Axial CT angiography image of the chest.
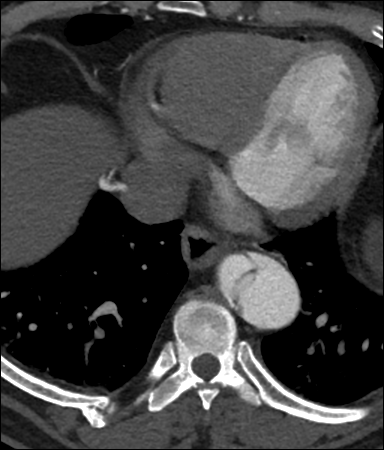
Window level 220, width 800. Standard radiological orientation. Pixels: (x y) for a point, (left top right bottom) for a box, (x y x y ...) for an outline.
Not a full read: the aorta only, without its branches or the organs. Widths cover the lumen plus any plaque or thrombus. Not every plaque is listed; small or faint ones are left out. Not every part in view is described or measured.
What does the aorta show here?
Descending thoracic aorta: (218 252 299 327)
- finding: dissection
- true lumen: (237 266), on the right anterior side
- false lumen: outline (269 258 283 266 293 278 299 297 299 308 294 317 280 327 256 327 242 317 242 298 245 291 243 282 246 275 254 273), along the left posterior wall, about 390 HU
- non-calcified plaque or thrombus: (277 257), on the left anterior side